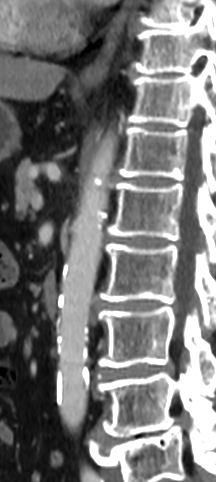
CT angiogram of the abdomen, sagittal view.
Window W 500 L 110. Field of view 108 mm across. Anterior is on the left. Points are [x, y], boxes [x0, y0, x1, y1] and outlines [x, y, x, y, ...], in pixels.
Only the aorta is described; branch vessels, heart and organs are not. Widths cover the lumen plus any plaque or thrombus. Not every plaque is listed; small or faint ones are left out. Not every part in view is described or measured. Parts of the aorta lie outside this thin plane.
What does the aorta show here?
Abdominal aorta outline [107, 131, 114, 131, 117, 144, 112, 152, 113, 176, 108, 180, 110, 214, 102, 228, 88, 303, 90, 391, 83, 420, 68, 425, 56, 408, 56, 322, 64, 311, 57, 303, 65, 294, 63, 274, 80, 213, 80, 194]: no aneurysm, dissection or stenosis, cut off-center by this plane. Patent lumen: outline [104, 139, 112, 140, 112, 163, 106, 175, 105, 205, 99, 214, 102, 221, 100, 255, 88, 303, 83, 359, 79, 367, 84, 411, 77, 425, 68, 425, 63, 408, 63, 340, 60, 336, 65, 282, 69, 274, 67, 262, 85, 185], about 210 HU. Non-calcified wall material: [59, 360]; [107, 208]; [110, 135]. Wall calcification: [59, 339]; [59, 388]; [60, 302]; [65, 270]; [85, 371]; [104, 215].